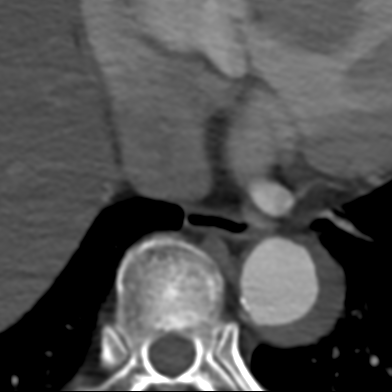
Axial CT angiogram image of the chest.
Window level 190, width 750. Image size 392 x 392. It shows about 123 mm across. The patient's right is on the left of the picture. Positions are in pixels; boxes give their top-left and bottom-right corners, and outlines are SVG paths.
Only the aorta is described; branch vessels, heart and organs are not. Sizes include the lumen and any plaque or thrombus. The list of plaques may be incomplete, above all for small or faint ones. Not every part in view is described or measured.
FINDINGS
Descending thoracic aorta outline M282 229L310 236L331 257L344 287L342 307L331 327L297 348L269 344L236 311L244 256L262 236Z: non-enhancing wall thickening beside the lumen, about 35 mm across. Contrast-filled lumen: outline M270 238L300 246L308 254L314 266L316 295L301 316L287 323L260 325L251 318L244 304L240 282L251 253Z, on the right anterior side, 55% of the cross-section. Wall thickening: (x=319, y=315), on the left posterior side, near 30 HU.
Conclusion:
Non-enhancing wall thickening of the descending thoracic aorta.